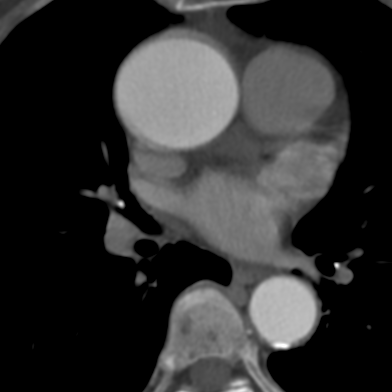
Axial CT angiogram image of the chest.
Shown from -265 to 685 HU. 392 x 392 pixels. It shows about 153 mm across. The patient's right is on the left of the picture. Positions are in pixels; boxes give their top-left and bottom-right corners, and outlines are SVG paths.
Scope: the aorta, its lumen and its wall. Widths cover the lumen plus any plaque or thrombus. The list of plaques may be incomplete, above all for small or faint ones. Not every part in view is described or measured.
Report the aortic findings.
[{"segment": "proximal ascending aorta", "location": "outline M170 40L196 42L217 52L226 61L236 85V104L229 120L212 137L191 146H168L153 141L118 106V82L123 68L150 45Z", "finding": "wider than usual", "size": "about 41 mm wide, cut at a slant"},
{"segment": "descending thoracic aorta", "location": "outline M273 278L298 281L312 295L315 305L310 330L296 344L285 349L273 347L258 330L251 316L252 295L265 281Z", "finding": "not aneurysmal, dissected or narrowed", "size": "diameter about 26 mm", "calcified plaque": "(x=283, y=345), on the posterior side"}]